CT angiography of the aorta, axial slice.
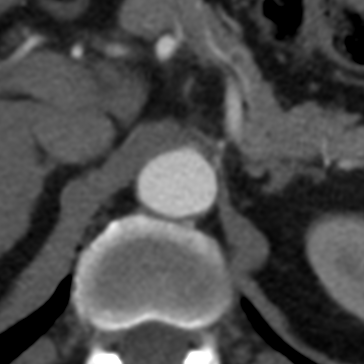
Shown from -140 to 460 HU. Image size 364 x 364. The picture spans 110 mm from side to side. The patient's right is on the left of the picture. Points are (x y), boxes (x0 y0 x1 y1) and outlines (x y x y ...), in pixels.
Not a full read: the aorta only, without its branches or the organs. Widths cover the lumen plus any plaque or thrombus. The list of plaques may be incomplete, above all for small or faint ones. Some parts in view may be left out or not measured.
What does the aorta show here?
Aorta (139 149 215 216): not aneurysmal, dissected or narrowed, 24 x 20 mm.